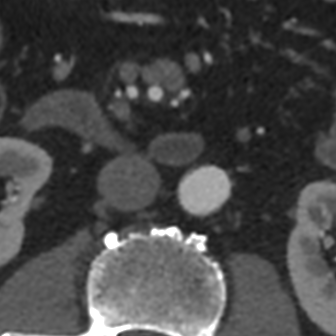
Axial CT angiography image of the abdomen.
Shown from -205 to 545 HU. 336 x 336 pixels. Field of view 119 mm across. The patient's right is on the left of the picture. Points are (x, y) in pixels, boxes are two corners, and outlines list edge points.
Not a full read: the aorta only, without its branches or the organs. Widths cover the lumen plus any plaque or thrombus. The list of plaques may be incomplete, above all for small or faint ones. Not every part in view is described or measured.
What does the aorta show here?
Abdominal aorta outline (199, 169) (215, 169) (221, 174) (227, 184) (227, 196) (212, 209) (190, 211) (182, 203) (180, 185): not aneurysmal, dissected or narrowed, 18 x 15 mm. Lumen: about 280 HU.